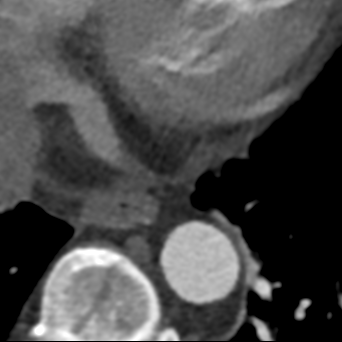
Axial CT angiography image of the chest.
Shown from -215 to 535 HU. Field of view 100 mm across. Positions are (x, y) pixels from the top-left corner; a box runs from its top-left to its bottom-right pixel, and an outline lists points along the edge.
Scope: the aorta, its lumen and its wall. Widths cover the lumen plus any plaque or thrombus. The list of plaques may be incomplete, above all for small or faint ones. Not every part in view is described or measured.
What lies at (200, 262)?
Contrast-filled lumen of the descending thoracic aorta.
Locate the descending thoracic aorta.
Outline (184, 223) (206, 223) (229, 237) (238, 255) (238, 277) (224, 298) (191, 302) (168, 284) (161, 251) (168, 235).
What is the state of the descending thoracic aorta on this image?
Not aneurysmal, dissected or narrowed.
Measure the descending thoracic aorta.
Measuring 25 by 22 mm.
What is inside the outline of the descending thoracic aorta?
Contrast-filled lumen: near 320 HU.